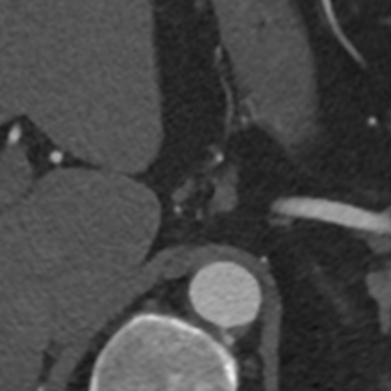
Transverse CT angiogram image through the aorta.
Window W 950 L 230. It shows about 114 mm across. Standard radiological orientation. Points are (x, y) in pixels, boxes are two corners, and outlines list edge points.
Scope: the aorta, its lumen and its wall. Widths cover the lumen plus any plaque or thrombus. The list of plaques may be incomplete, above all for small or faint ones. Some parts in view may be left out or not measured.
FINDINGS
Aorta outline (205, 262) (236, 262) (257, 280) (259, 309) (249, 323) (217, 327) (194, 309) (189, 285): single lumen, without aneurysm or stenosis, measuring 22 by 19 mm.
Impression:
No aneurysm, dissection or stenosis here.